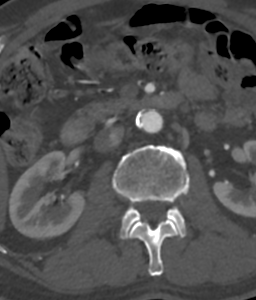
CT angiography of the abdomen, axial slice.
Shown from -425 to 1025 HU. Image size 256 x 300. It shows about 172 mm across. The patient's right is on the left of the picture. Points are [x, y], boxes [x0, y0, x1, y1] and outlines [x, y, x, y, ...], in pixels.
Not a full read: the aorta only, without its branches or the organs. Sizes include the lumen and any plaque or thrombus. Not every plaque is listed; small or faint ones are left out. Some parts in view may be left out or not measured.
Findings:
Abdominal aorta [137, 108, 161, 131]: single lumen, without aneurysm or stenosis, 18 x 16 mm. Lumen: outline [151, 110, 161, 117, 161, 126, 156, 131, 147, 131, 145, 129, 145, 121, 143, 119, 145, 113]. Calcified plaque: [137, 121], along the right wall.
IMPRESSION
No aneurysm, dissection or stenosis here. Atherosclerosis, with calcified plaque.